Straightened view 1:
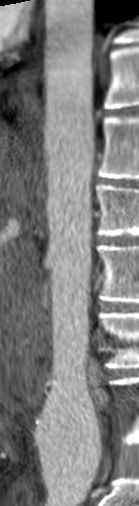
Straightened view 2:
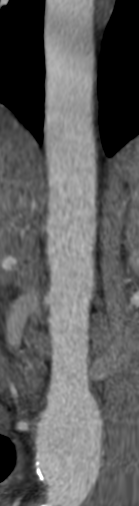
Straightened (curved planar) CT angiogram reformats of the aorta in two planes at right angles.
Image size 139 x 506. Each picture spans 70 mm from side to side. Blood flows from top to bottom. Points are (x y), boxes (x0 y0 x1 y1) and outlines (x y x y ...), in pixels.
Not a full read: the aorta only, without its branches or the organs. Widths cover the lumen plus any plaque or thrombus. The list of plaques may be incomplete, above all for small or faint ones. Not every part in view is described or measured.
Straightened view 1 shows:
Aorta from the descending thoracic part to the abdominal part outline (45 0 92 0 94 129 89 185 88 375 47 396 44 392 53 377 53 328 50 271 45 262 50 233 43 133 48 48): no aneurysm, dissection or stenosis, greatest width here about 25 mm.
Abdominal aorta outline (87 380 104 447 94 476 96 482 86 492 82 505 44 505 47 489 34 472 36 458 33 456 37 445 29 440 30 422 39 416 46 397): aneurysmal dilatation, greatest width here about 33 mm. Non-calcified plaque or thrombus: (31 428); outline (36 454 39 458 42 484 37 480 34 472 33 462).
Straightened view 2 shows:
Aorta from the descending thoracic part to the abdominal part outline (46 0 93 0 90 26 93 55 90 122 94 141 96 185 94 187 95 233 91 251 93 283 87 317 88 382 53 389 50 389 52 345 47 302 51 282 46 250 47 232 44 226 49 214 45 131): single lumen, without aneurysm or stenosis, greatest width here about 24 mm.
Abdominal aorta outline (84 383 88 383 91 395 101 408 103 460 89 499 85 498 80 505 61 505 47 496 48 486 38 477 33 462 36 452 32 449 35 440 31 436 34 434 29 431 34 416 47 406 49 390): aneurysm, up to about 34 mm wide on this picture. Non-calcified plaque or thrombus: (36 418). Wall calcification: (39 472).
Conclusion:
Aneurysm of the abdominal aorta. Calcified and non-calcified wall material.